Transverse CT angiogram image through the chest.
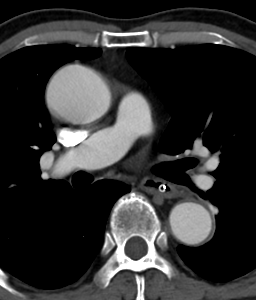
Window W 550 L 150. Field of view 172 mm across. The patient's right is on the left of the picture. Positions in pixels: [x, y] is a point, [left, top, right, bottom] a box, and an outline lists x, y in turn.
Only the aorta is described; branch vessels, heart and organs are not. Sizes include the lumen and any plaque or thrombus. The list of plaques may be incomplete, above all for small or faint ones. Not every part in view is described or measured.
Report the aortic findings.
Ascending aorta: [47, 65, 109, 122]
- finding: mildly dilated
- size: 43 x 37 mm
Descending aorta: [169, 198, 213, 243]
- finding: mild dilatation
- size: 31 x 30 mm
- contrast-filled lumen: outline [183, 203, 197, 204, 208, 212, 210, 229, 207, 235, 198, 242, 185, 242, 178, 238, 172, 230, 170, 215, 176, 206]
- non-calcified plaque or thrombus: outline [185, 198, 200, 199, 210, 207, 213, 214, 212, 227, 209, 212, 201, 205, 194, 202, 176, 203], along the left anterior wall